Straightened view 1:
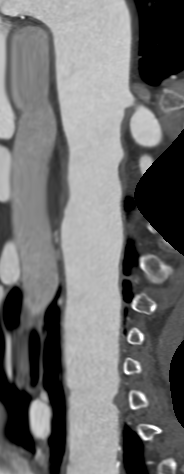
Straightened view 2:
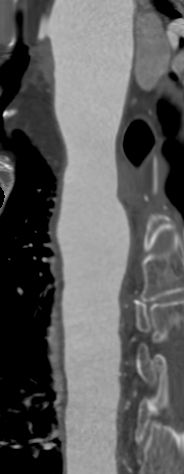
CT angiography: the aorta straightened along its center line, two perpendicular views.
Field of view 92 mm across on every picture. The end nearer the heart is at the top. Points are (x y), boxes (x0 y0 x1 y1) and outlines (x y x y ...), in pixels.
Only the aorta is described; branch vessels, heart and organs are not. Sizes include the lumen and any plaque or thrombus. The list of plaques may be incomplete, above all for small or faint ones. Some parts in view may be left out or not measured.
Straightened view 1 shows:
Aorta from the ascending part to the descending thoracic part outline (46 0 123 0 128 12 133 99 119 125 123 157 117 166 123 229 119 380 112 399 118 411 118 473 67 473 71 390 65 376 60 207 69 197 68 140 54 33 33 14 9 14): borderline in width in the ascending part, below aneurysm size; no dissection or stenosis, up to about 38 mm wide on this picture. Calcified plaque: (117 464).
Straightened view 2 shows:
Aorta from the ascending part to the descending thoracic part (48 0 133 473): wider than usual in the ascending part, up to about 40 mm wide on this picture.
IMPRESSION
Borderline calibre of the ascending aorta. Mild dilatation of the proximal ascending aorta. Atherosclerosis, with calcified plaque.